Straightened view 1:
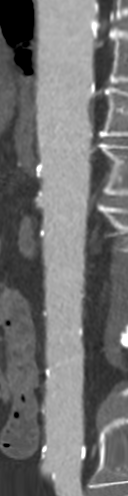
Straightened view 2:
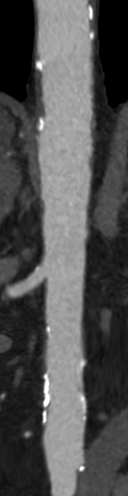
Straightened (curved planar) CT angiography reformats of the aorta in two planes at right angles.
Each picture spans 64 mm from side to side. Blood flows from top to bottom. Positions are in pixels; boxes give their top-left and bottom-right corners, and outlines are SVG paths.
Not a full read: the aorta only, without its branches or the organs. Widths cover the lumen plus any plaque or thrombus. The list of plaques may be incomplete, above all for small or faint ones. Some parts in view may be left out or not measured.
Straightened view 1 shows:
Aorta from the descending thoracic part to the abdominal part x1=35 y1=0 x2=96 y2=495: no aneurysm, dissection or stenosis, greatest width here about 28 mm. Wall calcification: (x=39, y=168); (x=40, y=194); (x=44, y=449); (x=83, y=452); (x=94, y=26); (x=95, y=6).
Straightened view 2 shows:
Aorta from the descending thoracic part to the abdominal part x1=36 y1=0 x2=94 y2=495: no aneurysm, dissection or stenosis, greatest width here about 27 mm. Non-calcified plaque or thrombus: (x=40, y=82). Wall calcification: (x=41, y=122); (x=46, y=402); (x=82, y=398).
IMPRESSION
No aneurysm, dissection or stenosis here. Atherosclerosis, with calcified and non-calcified wall material.